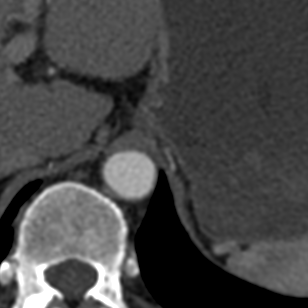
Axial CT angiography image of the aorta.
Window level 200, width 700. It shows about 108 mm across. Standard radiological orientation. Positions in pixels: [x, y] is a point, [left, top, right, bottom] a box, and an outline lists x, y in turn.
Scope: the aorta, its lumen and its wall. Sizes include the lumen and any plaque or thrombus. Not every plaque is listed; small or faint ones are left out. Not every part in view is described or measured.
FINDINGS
Aorta outline [116, 154, 139, 154, 151, 164, 151, 182, 141, 195, 126, 195, 106, 179, 106, 164]: unremarkable, diameter about 16 mm. Patent lumen: about 310 HU.
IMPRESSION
Normal aorta here.